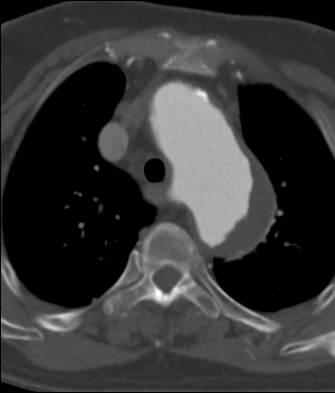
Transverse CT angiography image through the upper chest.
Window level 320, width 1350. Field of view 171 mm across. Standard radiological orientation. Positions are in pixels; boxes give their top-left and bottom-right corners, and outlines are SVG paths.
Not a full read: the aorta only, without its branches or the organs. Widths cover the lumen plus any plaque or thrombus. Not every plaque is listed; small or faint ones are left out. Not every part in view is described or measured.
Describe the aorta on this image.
Aortic arch: outline M172 81H181L205 92L210 101L224 115L236 142L252 156L266 175L271 196L269 222L260 237L245 251L220 254L206 249L190 231L186 207L181 203H175L170 195L172 167L157 144L149 116L156 90Z
- finding: aneurysmal dilatation
- size: seen along its length, about 44 mm in width
- lumen: outline M172 81L190 85V94L199 98L200 104H206L211 113L217 108L224 115L249 162L252 187L247 213L213 247L200 238L186 204L170 195L172 166L153 132L159 127V113L151 111L153 95Z, about 560 HU
- non-calcified plaque or thrombus: outline M188 210L192 213L195 229L205 244L204 246L190 231L187 221Z; outline M243 148L264 171L268 180L271 196L269 222L260 237L245 251L239 249L234 254L211 252L209 249L221 244L227 234L248 213L253 177L249 159L242 151Z
- wall calcification: (x=202, y=94)